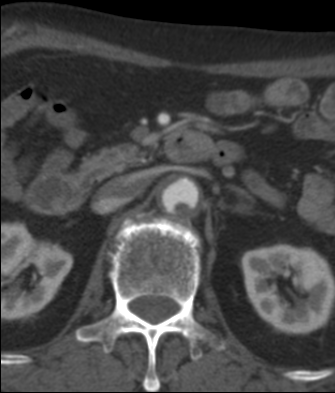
Axial CT angiography image of the abdomen.
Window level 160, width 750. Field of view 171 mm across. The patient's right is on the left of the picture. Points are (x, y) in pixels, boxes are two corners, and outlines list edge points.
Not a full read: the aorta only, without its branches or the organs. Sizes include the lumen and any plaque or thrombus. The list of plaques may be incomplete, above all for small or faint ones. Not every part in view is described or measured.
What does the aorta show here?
Abdominal aorta (159, 174)-(199, 218): no aneurysm, dissection or stenosis, measuring 23 by 21 mm. Lumen: outline (180, 178) (186, 181) (190, 179) (194, 183) (198, 191) (197, 202) (194, 207) (189, 207) (184, 202) (178, 202) (175, 205) (175, 213) (167, 213) (161, 201) (161, 195) (169, 185), about 320 HU. Non-calcified plaque or thrombus: outline (178, 203) (184, 203) (195, 210) (185, 218) (174, 218), on the posterior side, near 50 HU.